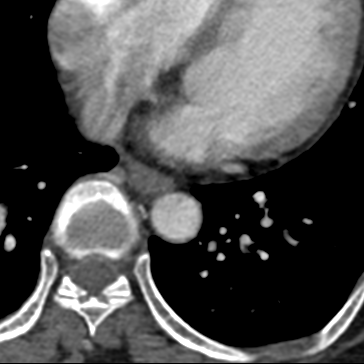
CT angiography of the chest, axial slice.
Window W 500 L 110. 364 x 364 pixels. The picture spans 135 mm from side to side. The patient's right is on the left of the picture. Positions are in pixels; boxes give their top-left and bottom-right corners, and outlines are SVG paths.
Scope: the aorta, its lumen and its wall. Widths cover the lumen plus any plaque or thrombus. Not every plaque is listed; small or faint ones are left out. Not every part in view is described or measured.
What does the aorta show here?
[{"segment": "descending thoracic aorta", "location": "outline M167 196H185L196 205L198 222L190 235L167 237L154 224V209Z", "finding": "no aneurysm, dissection or stenosis", "size": "measuring 17 by 16 mm", "lumen": "about 220 HU"}]